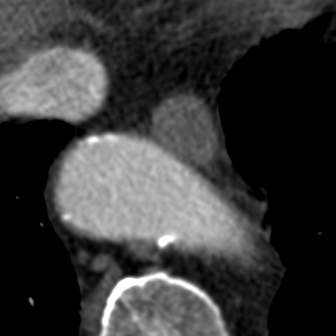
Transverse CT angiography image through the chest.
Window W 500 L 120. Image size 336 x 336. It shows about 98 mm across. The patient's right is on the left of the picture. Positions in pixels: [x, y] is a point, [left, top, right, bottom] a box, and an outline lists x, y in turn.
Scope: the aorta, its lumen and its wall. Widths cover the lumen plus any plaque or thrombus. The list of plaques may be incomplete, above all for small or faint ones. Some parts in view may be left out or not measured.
Findings:
Descending thoracic aorta outline [87, 135, 135, 137, 172, 156, 222, 204, 236, 208, 246, 218, 250, 232, 248, 250, 234, 262, 217, 262, 154, 249, 128, 239, 84, 239, 78, 235, 64, 219, 59, 186, 66, 158]: single lumen, without dissection or stenosis; this cut does not show the true width, cut lengthwise, about 30 mm wide. Lumen: about 210 HU. Non-calcified plaque or thrombus: outline [232, 207, 246, 218, 250, 232, 250, 246, 238, 260, 217, 262, 169, 251, 169, 245, 236, 247, 242, 232, 229, 212]. Calcified plaque: [93, 139]; [163, 241].
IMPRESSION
No dissection or stenosis here. Calcified and non-calcified wall material.